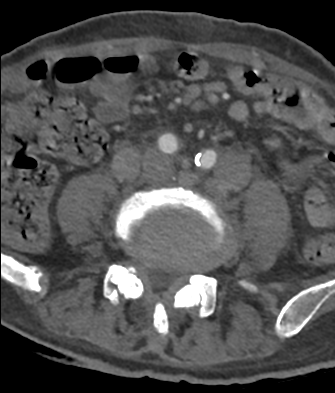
CT angiogram of the lower abdomen, axial slice.
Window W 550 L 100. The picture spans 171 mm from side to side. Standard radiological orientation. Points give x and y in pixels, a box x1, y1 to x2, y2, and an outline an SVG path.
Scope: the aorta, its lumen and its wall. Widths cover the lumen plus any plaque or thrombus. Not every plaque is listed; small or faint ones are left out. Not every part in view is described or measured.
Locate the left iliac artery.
(x=210, y=153).
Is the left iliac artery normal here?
No dissection or stenosis seen.